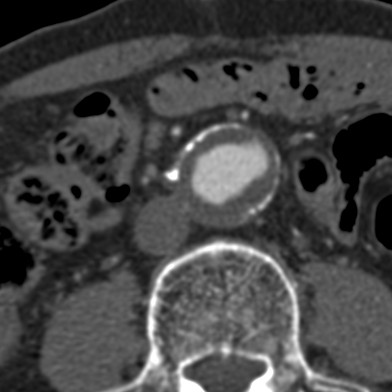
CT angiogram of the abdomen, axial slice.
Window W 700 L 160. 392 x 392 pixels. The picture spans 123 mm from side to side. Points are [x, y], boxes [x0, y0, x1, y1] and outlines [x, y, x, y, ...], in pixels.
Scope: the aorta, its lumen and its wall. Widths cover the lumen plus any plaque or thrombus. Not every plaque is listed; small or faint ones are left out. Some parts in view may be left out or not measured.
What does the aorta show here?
Abdominal aorta outline [214, 123, 241, 123, 255, 131, 279, 155, 273, 195, 262, 209, 234, 222, 206, 217, 167, 178, 167, 170, 174, 164, 178, 151]: aneurysmal, diameter about 32 mm. Patent lumen: outline [219, 146, 259, 146, 266, 166, 238, 192, 214, 202, 193, 187, 193, 176, 199, 158], about 300 HU. Non-calcified plaque or thrombus: [240, 202]. Wall calcification: [173, 176], along the right wall.